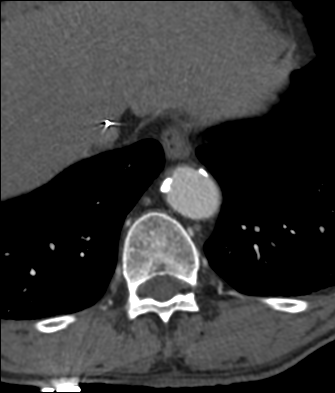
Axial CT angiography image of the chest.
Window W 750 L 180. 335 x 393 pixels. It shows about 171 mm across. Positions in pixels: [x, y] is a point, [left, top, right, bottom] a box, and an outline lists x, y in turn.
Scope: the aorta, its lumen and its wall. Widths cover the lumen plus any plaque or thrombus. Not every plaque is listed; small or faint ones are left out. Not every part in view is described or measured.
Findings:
Descending thoracic aorta [161, 168, 216, 218]: no aneurysm, dissection or stenosis, short axis about 24 mm (oblique cut). Lumen: near 280 HU. Wall calcification: [164, 187], on the right side; [203, 172], on the left anterior side.
Impression:
No aneurysm, dissection or stenosis here. Calcified plaque.